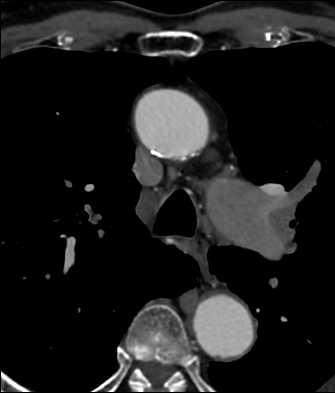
Transverse CT angiogram image through the chest.
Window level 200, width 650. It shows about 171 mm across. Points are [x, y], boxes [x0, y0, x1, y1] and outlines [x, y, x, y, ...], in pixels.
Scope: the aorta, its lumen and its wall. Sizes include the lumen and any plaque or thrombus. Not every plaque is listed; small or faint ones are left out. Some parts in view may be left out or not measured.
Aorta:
Ascending aorta [135, 89, 209, 160]: slightly wide (borderline), with no dissection or stenosis, about 38 mm across. Calcified plaque: [153, 152], along the right posterior wall.
Descending thoracic aorta [193, 295, 253, 358]: wider than usual, measuring 34 by 30 mm.
Conclusion:
Borderline calibre of the ascending aorta. Mild dilatation of the descending thoracic aorta. Atherosclerosis, with aortic wall calcification.